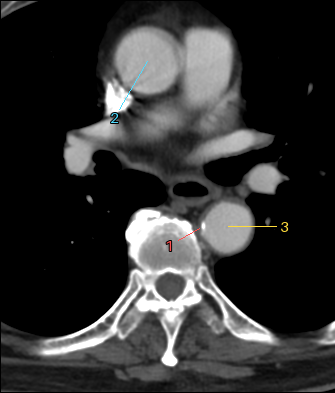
Axial CT angiogram image of the chest.
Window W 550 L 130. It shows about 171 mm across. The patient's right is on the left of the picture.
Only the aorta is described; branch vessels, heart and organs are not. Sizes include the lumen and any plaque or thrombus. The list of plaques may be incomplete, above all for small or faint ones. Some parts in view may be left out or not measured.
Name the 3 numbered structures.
1. Calcified plaque in the descending thoracic aorta.
2. Lumen of the proximal ascending aorta.
3. Lumen of the descending thoracic aorta.
No aneurysm, dissection or stenosis here. Calcified and non-calcified wall material.